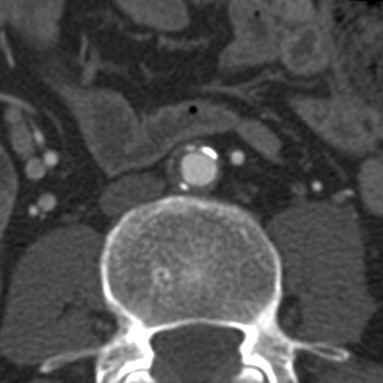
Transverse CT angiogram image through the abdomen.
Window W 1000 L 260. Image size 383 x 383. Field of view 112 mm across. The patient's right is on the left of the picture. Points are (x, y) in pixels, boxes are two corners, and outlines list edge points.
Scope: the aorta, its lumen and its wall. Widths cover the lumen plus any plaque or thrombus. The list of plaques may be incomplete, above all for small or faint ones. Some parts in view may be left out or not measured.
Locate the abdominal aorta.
Outline (186, 141) (205, 141) (219, 155) (219, 174) (205, 188) (181, 188) (172, 174) (172, 155).
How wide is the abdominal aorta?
15 x 14 mm.
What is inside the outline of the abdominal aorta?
Patent lumen: outline (191, 152) (214, 164) (210, 169) (215, 176) (210, 181) (191, 184) (183, 178) (181, 164), taking 45% of the vessel's area, near 430 HU. Non-calcified wall material: outline (186, 141) (205, 141) (207, 145) (201, 152) (191, 151) (182, 158) (182, 179) (176, 180) (172, 155), along the right anterior wall, about 70 HU. Wall calcification: (183, 186), on the right posterior side; (208, 151), along the left anterior wall.
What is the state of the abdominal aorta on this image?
Wall thickening from plaque or thrombus, without a tight stenosis.